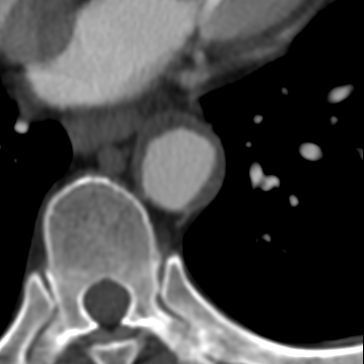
Axial CT angiogram image of the chest.
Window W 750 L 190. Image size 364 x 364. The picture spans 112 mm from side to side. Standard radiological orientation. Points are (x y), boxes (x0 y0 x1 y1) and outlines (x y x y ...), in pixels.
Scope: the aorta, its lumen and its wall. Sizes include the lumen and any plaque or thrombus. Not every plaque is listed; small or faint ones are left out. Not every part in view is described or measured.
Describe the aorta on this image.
[{"segment": "descending aorta", "location": "(136 117 219 207)", "finding": "no aneurysm, dissection or stenosis", "size": "about 27 mm across", "patent lumen": "outline (180 130 193 132 209 144 213 150 213 172 209 185 191 203 168 207 146 191 142 163 151 141)", "non-calcified plaque or thrombus": "outline (166 117 184 117 199 123 213 137 213 142 210 144 186 129 171 131 151 140 143 161 137 164 136 148 142 133), on the anterior side, about 0 HU"}]